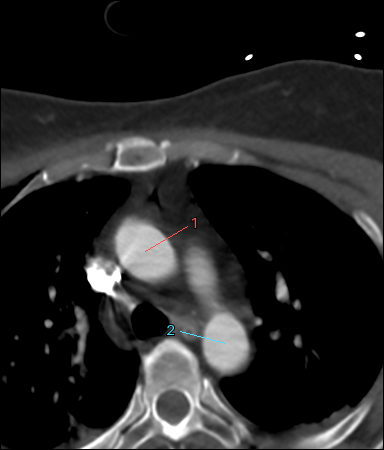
Transverse CT angiography image through the chest.
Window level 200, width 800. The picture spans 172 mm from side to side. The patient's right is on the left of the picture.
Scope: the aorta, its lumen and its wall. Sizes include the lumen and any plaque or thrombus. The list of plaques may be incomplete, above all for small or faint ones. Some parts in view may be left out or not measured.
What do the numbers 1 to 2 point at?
1. Patent lumen of the ascending aorta.
2. Patent lumen of the descending thoracic aorta.
Normal aorta here.